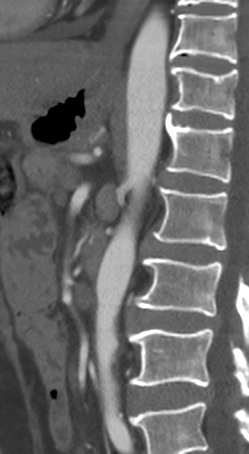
Sagittal CT angiogram reformat of the abdominal aorta.
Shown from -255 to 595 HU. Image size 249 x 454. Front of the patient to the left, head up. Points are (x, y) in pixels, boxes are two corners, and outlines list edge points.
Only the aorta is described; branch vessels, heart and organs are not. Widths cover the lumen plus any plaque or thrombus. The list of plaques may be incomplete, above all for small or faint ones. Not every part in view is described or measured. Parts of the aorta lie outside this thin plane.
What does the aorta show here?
Aorta from the descending thoracic part to the abdominal part (124, 16)-(166, 191): no aneurysm, dissection or stenosis.
Abdominal aorta outline (127, 224) (132, 234) (131, 270) (113, 318) (114, 338) (122, 344) (121, 356) (116, 360) (117, 365) (108, 366) (114, 406) (117, 412) (121, 412) (119, 420) (126, 431) (109, 431) (95, 343) (98, 341) (98, 274) (109, 244) (119, 228): single lumen, without aneurysm or stenosis. Non-calcified wall material: (116, 356).